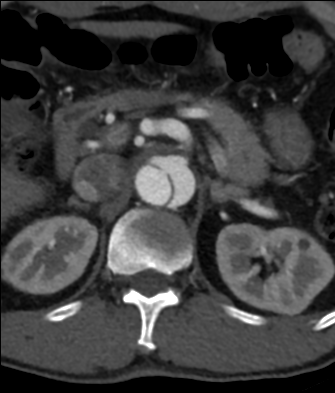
Transverse CT angiography image through the aorta.
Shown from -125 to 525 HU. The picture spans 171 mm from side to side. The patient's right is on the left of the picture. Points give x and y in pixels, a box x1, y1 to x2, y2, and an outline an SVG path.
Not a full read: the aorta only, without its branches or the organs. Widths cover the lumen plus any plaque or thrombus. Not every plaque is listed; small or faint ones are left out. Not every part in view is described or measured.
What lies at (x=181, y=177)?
False lumen of the aorta.
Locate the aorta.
Outline M168 156H176L184 160L194 179L193 193L185 202L177 206L148 202L136 187V175L143 166L154 157Z.
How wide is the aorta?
30 x 26 mm.
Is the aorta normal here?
Dissected, with a true and a false lumen.
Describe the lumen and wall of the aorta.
True lumen: (x=150, y=182), on the right side, about 360 HU. False lumen: outline M168 156H176L184 160L186 168L194 179L193 193L185 202L175 206L171 201L174 194L173 181L168 173L164 176L161 168L152 159Z, along the left wall, near 330 HU.